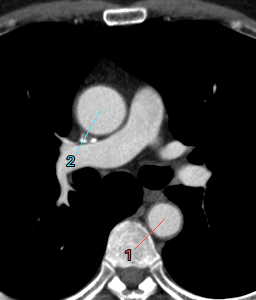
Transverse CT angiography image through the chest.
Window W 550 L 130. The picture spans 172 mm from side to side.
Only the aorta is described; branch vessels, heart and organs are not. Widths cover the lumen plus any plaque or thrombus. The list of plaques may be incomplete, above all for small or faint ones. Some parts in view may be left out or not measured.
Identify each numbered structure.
1. Patent lumen of the descending aorta.
2. Patent lumen of the ascending aorta.
No aneurysm, dissection or stenosis here.